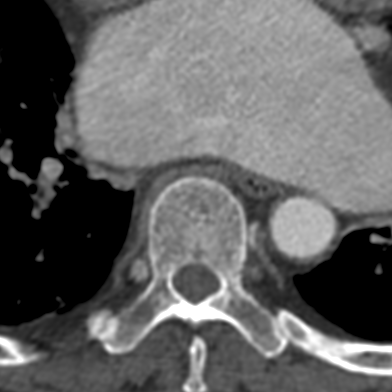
CT angiography of the chest, axial slice.
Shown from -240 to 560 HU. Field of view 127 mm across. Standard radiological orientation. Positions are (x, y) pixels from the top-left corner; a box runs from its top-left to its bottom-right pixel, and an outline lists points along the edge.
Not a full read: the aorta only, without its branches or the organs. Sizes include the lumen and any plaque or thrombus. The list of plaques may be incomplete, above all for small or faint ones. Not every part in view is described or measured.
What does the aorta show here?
Descending aorta: outline (296, 197) (321, 203) (334, 218) (332, 237) (319, 252) (309, 256) (287, 254) (272, 237) (275, 212) (287, 199)
- finding: not aneurysmal, dissected or narrowed
- size: about 20 mm across